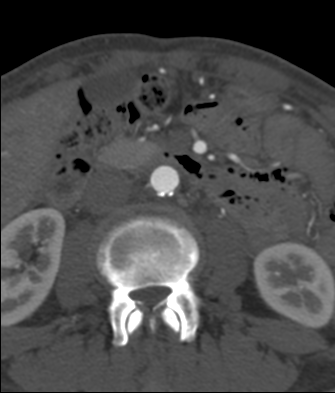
Transverse CT angiography image through the abdomen.
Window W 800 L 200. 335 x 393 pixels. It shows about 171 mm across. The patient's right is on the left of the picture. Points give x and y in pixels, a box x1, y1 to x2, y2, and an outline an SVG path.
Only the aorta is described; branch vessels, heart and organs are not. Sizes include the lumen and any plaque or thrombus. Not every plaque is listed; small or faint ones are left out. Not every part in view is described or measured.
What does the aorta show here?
Abdominal aorta: x1=151 y1=166 x2=177 y2=197
- finding: not aneurysmal, dissected or narrowed
- size: short axis about 14 mm (oblique cut)
- contrast-filled lumen: about 410 HU
- calcified plaque: (x=162, y=193), along the posterior wall; (x=170, y=193), along the left posterior wall